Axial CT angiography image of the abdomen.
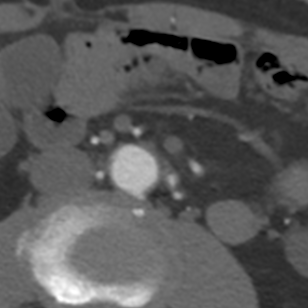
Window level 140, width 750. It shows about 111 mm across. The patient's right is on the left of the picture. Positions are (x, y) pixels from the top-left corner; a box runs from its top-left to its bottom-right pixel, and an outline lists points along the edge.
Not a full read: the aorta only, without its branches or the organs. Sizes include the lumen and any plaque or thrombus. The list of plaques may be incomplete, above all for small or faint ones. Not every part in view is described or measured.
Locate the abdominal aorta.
Outline (126, 145) (143, 149) (155, 159) (156, 179) (142, 192) (128, 192) (113, 179) (113, 156).
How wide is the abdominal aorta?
Diameter about 17 mm.
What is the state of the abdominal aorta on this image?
No aneurysm, dissection or stenosis.
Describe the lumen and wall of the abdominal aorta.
Lumen: near 300 HU.